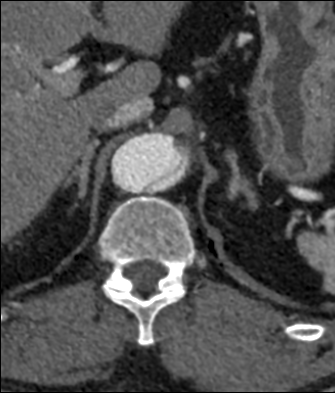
Transverse CT angiogram image through the aorta.
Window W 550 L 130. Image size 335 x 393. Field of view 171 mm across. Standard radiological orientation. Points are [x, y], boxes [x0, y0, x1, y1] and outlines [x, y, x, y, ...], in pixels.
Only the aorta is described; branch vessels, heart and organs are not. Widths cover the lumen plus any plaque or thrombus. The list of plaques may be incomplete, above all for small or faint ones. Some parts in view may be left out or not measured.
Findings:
Aorta [113, 134, 184, 192]: dissected, with a true and a false lumen, about 30 mm wide, cut at a slant. True lumen: outline [179, 170, 182, 173, 173, 182, 164, 188, 153, 190, 152, 186, 158, 181, 167, 179], on the left posterior side. False lumen: outline [145, 134, 160, 134, 162, 136, 158, 141, 160, 146, 170, 152, 175, 150, 181, 158, 170, 172, 161, 175, 157, 180, 152, 180, 141, 190, 133, 192, 130, 185, 124, 188, 117, 181, 118, 178, 114, 176, 113, 158, 122, 145], near 280 HU.
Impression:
Dissection of the aorta.